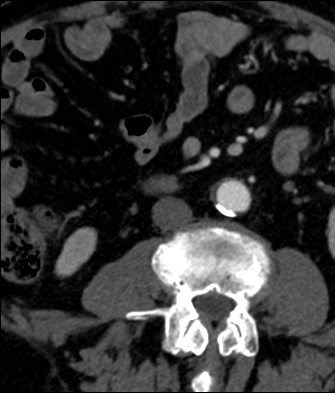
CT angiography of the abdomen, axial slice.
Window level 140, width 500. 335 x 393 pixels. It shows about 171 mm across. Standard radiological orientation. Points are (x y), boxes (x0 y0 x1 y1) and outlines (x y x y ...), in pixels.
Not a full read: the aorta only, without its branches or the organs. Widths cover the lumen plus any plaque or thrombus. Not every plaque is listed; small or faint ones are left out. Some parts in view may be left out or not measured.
Aorta:
Abdominal aorta outline (228 177 235 177 249 193 247 209 242 214 235 216 224 216 210 198 210 191 214 183): not aneurysmal, dissected or narrowed, diameter about 20 mm. Patent lumen: (233 195). Non-calcified wall material: outline (219 179 223 181 215 191 216 201 214 202 210 198 210 191), along the right anterior wall. Calcified plaque: (226 212), on the posterior side.
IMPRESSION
No aneurysm, dissection or stenosis here. Atherosclerosis, with calcified plaque and non-calcified plaque or thrombus.